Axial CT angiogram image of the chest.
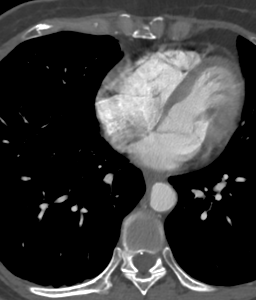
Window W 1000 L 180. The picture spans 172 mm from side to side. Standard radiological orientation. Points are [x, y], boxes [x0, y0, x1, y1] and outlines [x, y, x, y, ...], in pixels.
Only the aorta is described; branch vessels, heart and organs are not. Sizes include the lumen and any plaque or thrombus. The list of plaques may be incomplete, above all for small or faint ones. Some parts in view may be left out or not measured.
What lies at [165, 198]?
Patent lumen of the descending aorta.
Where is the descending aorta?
Outline [155, 183, 164, 183, 175, 192, 176, 203, 169, 212, 155, 212, 149, 206, 145, 198, 146, 192].
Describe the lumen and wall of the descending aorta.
Patent lumen: [165, 198].
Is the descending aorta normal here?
Single lumen, without aneurysm or stenosis.
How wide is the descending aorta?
22 x 20 mm.